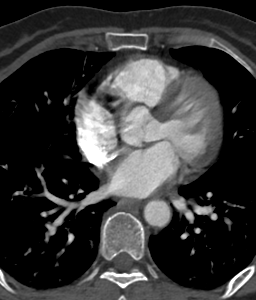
Axial CT angiogram image of the chest.
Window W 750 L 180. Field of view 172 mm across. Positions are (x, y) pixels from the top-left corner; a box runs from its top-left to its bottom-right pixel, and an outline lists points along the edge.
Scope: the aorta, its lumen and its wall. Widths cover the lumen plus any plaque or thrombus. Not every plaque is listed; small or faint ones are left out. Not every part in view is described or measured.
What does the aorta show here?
Descending aorta: outline (152, 201) (163, 202) (168, 208) (168, 218) (163, 224) (151, 224) (145, 217) (146, 206)
- finding: not aneurysmal, dissected or narrowed
- size: 17 x 16 mm